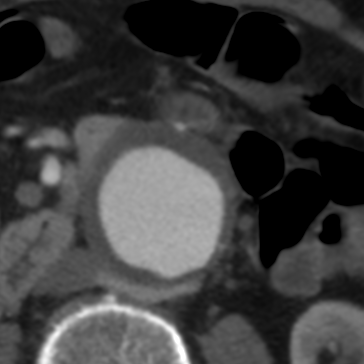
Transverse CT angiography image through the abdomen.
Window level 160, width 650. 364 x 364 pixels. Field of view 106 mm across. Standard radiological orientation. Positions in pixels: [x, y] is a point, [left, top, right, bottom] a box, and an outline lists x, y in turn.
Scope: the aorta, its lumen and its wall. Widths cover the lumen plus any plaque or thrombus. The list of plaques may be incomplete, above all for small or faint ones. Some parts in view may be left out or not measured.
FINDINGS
Abdominal aorta [79, 121, 240, 282]: aneurysmal dilatation, measuring 47 by 47 mm. Patent lumen: [161, 211], about 250 HU. Non-calcified wall material: [188, 144], around most of the circumference.
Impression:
Aneurysm of the abdominal aorta. Non-calcified plaque or thrombus.